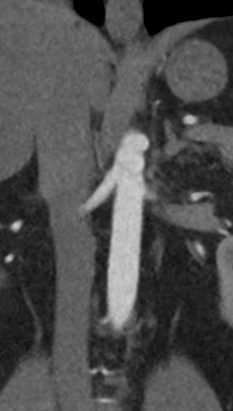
CT angiography of the abdomen, coronal view.
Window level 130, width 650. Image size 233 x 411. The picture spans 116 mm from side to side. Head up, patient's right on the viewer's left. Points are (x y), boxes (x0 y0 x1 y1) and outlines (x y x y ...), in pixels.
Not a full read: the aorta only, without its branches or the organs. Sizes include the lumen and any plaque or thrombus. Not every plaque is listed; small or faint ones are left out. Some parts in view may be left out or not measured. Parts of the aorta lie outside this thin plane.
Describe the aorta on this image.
Abdominal aorta: outline (131 133 140 134 147 140 147 145 140 152 143 159 140 174 142 184 149 196 141 199 134 298 124 321 115 323 110 317 109 259 118 190 105 179 116 163 117 152 123 145 121 143 123 138)
- finding: normal
- size: only partly in this plane